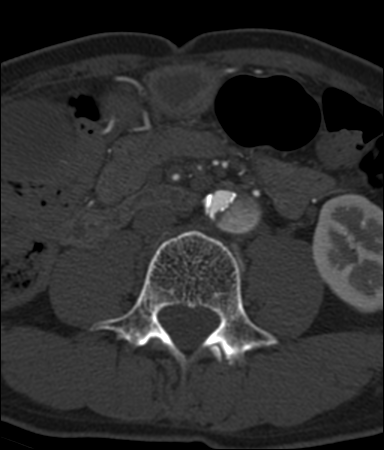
Axial CT angiography image of the abdomen.
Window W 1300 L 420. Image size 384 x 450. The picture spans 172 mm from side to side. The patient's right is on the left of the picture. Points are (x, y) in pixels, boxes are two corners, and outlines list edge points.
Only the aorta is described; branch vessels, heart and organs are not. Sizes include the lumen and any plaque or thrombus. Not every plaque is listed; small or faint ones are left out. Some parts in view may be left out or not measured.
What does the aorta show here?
Abdominal aorta (206, 189)-(258, 233): dissection, with two lumens, about 18 mm wide, cut at a slant. True lumen: (221, 199), on the right anterior side, near 610 HU. False lumen: (242, 219), on the left posterior side, about 310 HU. Wall calcification: (209, 197), on the right anterior side; (222, 209), on the right side; (233, 195), along the anterior wall.